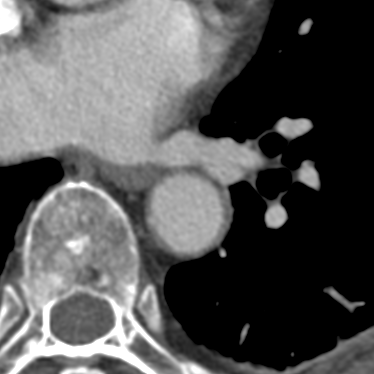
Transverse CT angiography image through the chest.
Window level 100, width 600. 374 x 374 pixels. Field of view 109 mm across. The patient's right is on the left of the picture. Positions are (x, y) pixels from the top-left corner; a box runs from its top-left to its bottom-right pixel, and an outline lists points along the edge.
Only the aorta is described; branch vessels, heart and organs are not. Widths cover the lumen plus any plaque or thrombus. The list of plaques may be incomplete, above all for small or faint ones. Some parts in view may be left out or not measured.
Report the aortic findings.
Descending aorta (153, 176)-(221, 249): not aneurysmal, dissected or narrowed, diameter about 21 mm.